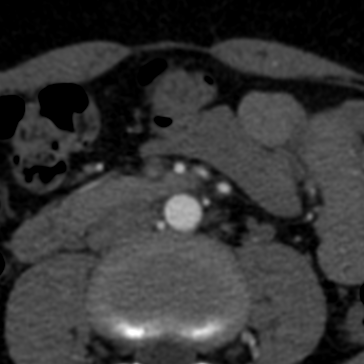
Axial CT angiography image of the abdomen.
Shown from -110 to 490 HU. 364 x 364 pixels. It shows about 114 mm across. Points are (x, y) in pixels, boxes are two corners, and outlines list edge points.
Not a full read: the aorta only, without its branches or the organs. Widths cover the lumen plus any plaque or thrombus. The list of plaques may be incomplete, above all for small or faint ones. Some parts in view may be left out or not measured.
Aorta:
Abdominal aorta (166, 197)-(199, 228): unremarkable, measuring 11 by 10 mm. Contrast-filled lumen: near 290 HU.
Conclusion:
Normal aorta here.